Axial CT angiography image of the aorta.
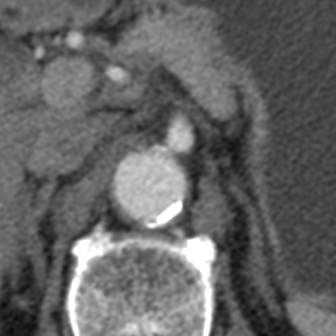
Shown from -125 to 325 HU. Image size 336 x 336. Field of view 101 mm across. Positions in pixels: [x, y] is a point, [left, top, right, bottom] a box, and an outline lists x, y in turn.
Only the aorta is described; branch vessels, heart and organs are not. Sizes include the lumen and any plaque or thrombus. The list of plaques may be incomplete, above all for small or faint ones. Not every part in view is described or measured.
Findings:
Aorta [115, 152, 183, 227]: not aneurysmal, dissected or narrowed, about 22 mm across. Lumen: near 210 HU. Calcified plaque: [176, 207], along the left posterior wall.
Impression:
No aneurysm, dissection or stenosis here. Aortic wall calcification.